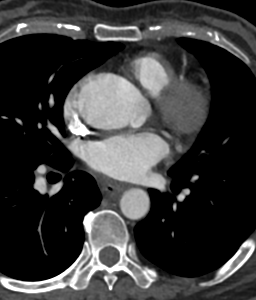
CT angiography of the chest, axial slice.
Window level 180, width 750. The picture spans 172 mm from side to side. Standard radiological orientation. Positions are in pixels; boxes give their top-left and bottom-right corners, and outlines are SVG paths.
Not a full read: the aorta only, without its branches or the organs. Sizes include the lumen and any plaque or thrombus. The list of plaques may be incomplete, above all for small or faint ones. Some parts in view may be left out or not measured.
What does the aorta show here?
Descending thoracic aorta outline M131 189L142 190L148 198V207L146 211L137 218L126 216L121 209V199L124 193Z: unremarkable, 21 x 19 mm. Patent lumen: near 320 HU.